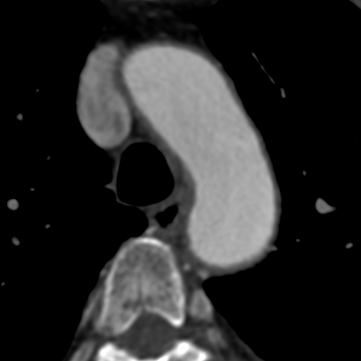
Axial CT angiogram image of the upper chest.
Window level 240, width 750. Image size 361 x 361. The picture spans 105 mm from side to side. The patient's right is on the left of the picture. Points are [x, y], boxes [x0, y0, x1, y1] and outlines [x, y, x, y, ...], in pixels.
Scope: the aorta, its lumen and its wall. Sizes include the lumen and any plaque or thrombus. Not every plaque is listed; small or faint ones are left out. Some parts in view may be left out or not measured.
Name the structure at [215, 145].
Lumen of the aortic arch.
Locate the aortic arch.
Outline [148, 45, 181, 47, 206, 58, 226, 80, 258, 137, 274, 186, 276, 218, 267, 248, 257, 258, 234, 267, 216, 267, 192, 252, 187, 236, 187, 218, 194, 204, 192, 178, 181, 158, 137, 108, 123, 80, 123, 61, 135, 49].
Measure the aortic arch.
Cut lengthwise, about 25 mm wide.
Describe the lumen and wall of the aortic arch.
Lumen: near 340 HU.
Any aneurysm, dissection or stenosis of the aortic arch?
No aneurysm, dissection or stenosis.